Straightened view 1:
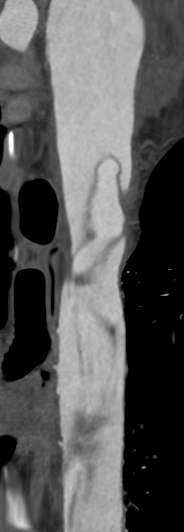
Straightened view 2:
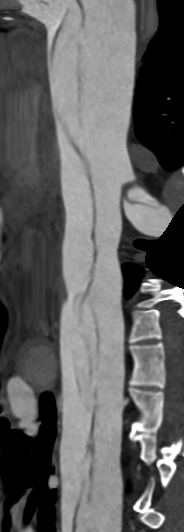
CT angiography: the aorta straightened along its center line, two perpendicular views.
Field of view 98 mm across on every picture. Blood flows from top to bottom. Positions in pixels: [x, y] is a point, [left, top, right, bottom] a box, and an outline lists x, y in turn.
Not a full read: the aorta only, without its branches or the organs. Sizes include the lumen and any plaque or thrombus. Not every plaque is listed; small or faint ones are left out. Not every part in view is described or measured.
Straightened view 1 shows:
Aorta from the ascending part to the descending thoracic part [46, 0, 143, 531]: dissection, with two lumens, up to about 49 mm wide on this picture. True lumen: outline [75, 457, 78, 457, 79, 461, 84, 464, 89, 483, 81, 491, 88, 498, 81, 499, 73, 494, 69, 518, 66, 523, 63, 514, 64, 478, 65, 472, 70, 467, 70, 462]; outline [86, 313, 95, 313, 102, 319, 105, 332, 115, 347, 112, 352, 102, 351, 98, 358, 88, 359, 93, 370, 89, 373, 83, 373, 80, 368, 83, 365, 78, 358, 81, 354, 80, 342, 75, 338, 80, 334, 80, 328, 86, 325, 80, 319]; outline [109, 158, 114, 158, 118, 164, 115, 183, 117, 201, 124, 219, 122, 230, 120, 235, 115, 236, 107, 244, 100, 257, 93, 261, 93, 265, 84, 268, 86, 270, 84, 272, 80, 266, 81, 253, 96, 234, 87, 223, 91, 216, 89, 205, 96, 188, 97, 170]. False lumen: [66, 427]; outline [53, 0, 130, 0, 143, 32, 129, 97, 128, 186, 120, 180, 123, 164, 117, 157, 97, 163, 83, 189, 85, 194, 76, 198, 86, 216, 84, 236, 75, 255, 47, 50]; [106, 506].
Impression:
Dissection of the ascending aorta, aortic arch and descending thoracic aorta. The ascending aorta is involved: Stanford type A.